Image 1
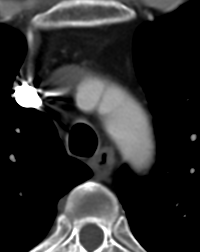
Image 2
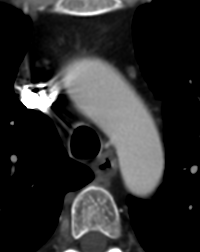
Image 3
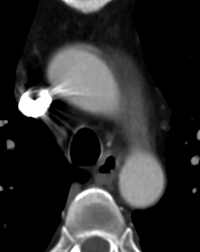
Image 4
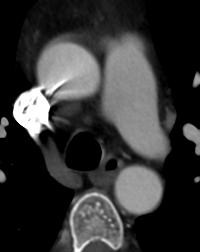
Axial CT angiogram series of the aorta from top to bottom.
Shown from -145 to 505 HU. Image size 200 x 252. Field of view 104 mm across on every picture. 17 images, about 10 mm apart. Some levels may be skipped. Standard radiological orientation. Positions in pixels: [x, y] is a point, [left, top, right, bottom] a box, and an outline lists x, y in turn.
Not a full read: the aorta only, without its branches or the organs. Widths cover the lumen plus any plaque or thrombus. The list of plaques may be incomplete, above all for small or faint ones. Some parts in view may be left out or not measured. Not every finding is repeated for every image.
Image 4. Ascending aorta outline [61, 44, 71, 44, 82, 48, 93, 59, 97, 69, 97, 82, 91, 92, 58, 97, 47, 91, 40, 83, 39, 67, 44, 55]: single lumen, without aneurysm or stenosis, diameter about 30 mm. Descending aorta outline [135, 165, 145, 165, 151, 168, 162, 182, 162, 195, 159, 202, 149, 211, 131, 211, 119, 199, 119, 178, 124, 171]: not aneurysmal, dissected or narrowed, measuring 25 by 23 mm.
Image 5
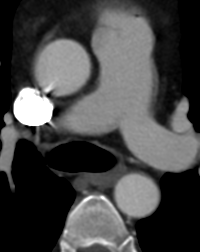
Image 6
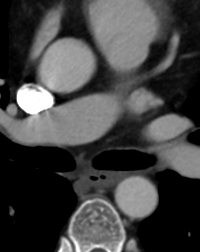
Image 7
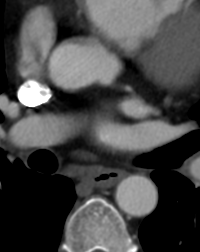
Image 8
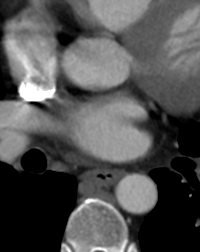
Image 6. Ascending aorta outline [58, 42, 79, 45, 91, 56, 91, 69, 87, 79, 72, 90, 52, 90, 45, 84, 40, 73, 40, 60, 43, 53]: unremarkable, about 27 mm across. Descending aorta outline [131, 177, 143, 178, 153, 186, 155, 191, 153, 207, 141, 216, 128, 215, 116, 201, 116, 192, 119, 186]: unremarkable, about 21 mm across.
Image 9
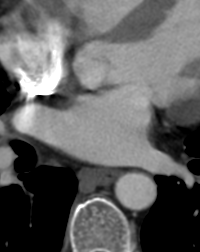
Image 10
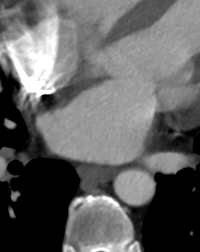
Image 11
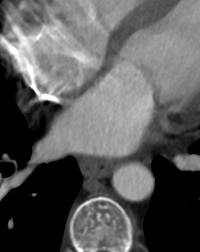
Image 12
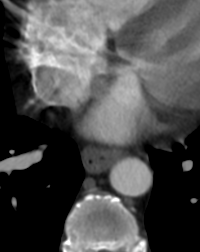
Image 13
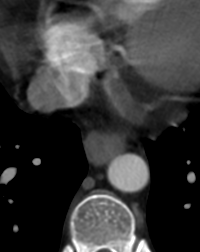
Image 11. Descending aorta outline [131, 165, 143, 169, 150, 177, 150, 188, 140, 198, 126, 197, 115, 185, 115, 174, 120, 169]: unremarkable, about 18 mm across.
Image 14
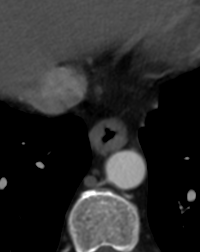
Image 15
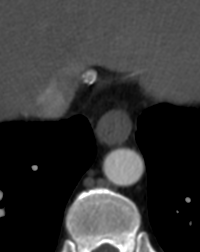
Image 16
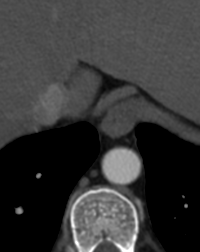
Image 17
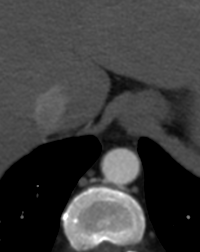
Image 17. Descending aorta outline [119, 149, 131, 151, 139, 163, 136, 175, 125, 182, 109, 181, 103, 169, 106, 156]: unremarkable, 19 x 18 mm.
IMPRESSION
No aneurysm, dissection or stenosis on these images.